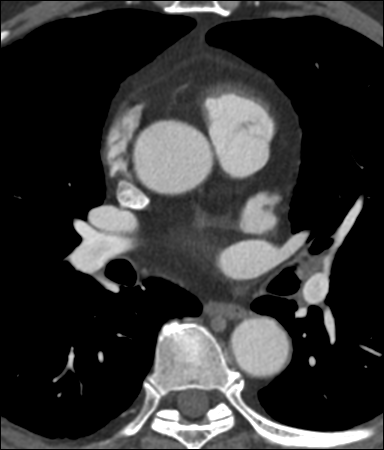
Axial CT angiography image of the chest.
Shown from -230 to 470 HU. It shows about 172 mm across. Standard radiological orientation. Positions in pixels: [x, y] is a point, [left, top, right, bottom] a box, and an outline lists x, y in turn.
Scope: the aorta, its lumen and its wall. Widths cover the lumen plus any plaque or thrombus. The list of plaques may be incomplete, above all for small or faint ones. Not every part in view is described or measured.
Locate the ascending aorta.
Outline [159, 123, 185, 126, 196, 131, 206, 141, 209, 167, 193, 186, 180, 191, 159, 191, 141, 179, 135, 149, 141, 135].
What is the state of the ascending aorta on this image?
Not aneurysmal, dissected or narrowed.
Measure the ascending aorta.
Measuring 34 by 31 mm.
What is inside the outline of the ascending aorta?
Contrast-filled lumen: about 260 HU.
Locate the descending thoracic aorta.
Outline [249, 320, 272, 321, 284, 335, 287, 344, 284, 360, 271, 372, 254, 374, 248, 371, 239, 364, 234, 353, 234, 333].
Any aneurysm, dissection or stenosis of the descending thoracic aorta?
No aneurysm, dissection or stenosis.
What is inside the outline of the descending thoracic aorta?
Contrast-filled lumen: about 270 HU.
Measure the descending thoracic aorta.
Diameter about 25 mm.